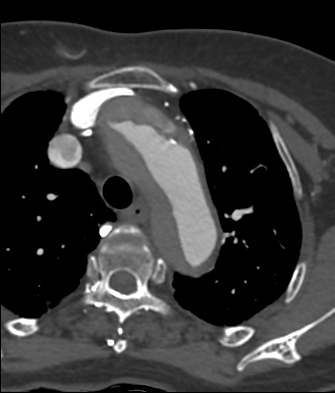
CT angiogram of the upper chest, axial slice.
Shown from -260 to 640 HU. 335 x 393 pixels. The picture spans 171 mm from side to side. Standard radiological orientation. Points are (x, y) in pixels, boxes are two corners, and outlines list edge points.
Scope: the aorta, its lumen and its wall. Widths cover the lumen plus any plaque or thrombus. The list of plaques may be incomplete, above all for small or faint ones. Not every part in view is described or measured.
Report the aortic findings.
Aortic arch: outline (130, 107) (143, 107) (150, 110) (158, 119) (161, 131) (185, 149) (197, 173) (215, 227) (213, 249) (198, 265) (177, 261) (165, 250) (152, 226) (147, 197) (115, 147) (113, 122) (123, 110)
- finding: dissection, with two lumens
- size: seen along its length, about 30 mm in width
- true lumen: outline (124, 121) (151, 126) (166, 140) (171, 138) (180, 144) (188, 154) (197, 173) (206, 206) (215, 227) (213, 249) (198, 265) (191, 265) (186, 260) (178, 235) (176, 218) (173, 215) (173, 206) (165, 191) (155, 180) (143, 156) (135, 146) (113, 127) (114, 123), about 330 HU
- false lumen: outline (130, 107) (143, 107) (150, 110) (158, 119) (159, 122) (156, 125) (160, 127) (162, 133) (159, 134) (146, 123) (135, 123) (130, 120) (116, 122) (115, 118); outline (114, 129) (142, 156) (147, 169) (168, 198) (172, 206) (172, 215) (175, 218) (177, 235) (185, 258) (184, 262) (175, 260) (157, 237) (149, 217) (144, 190) (115, 147)